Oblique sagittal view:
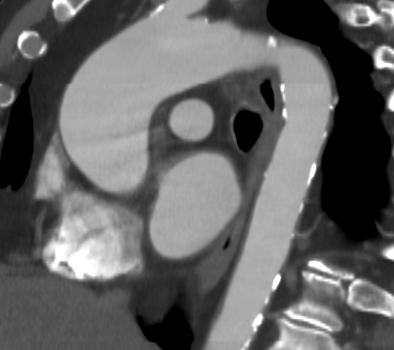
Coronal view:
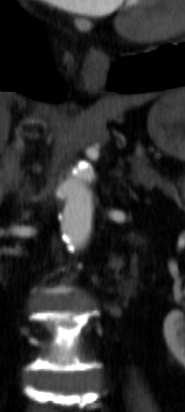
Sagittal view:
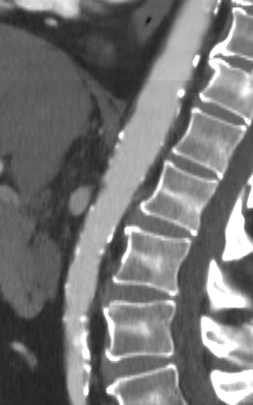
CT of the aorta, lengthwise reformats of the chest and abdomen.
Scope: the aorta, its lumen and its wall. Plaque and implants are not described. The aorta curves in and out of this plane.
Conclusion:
Arterial phase. The aortic blood measures about 350 HU. Aorta of a patient over 70, with age-related change at most.